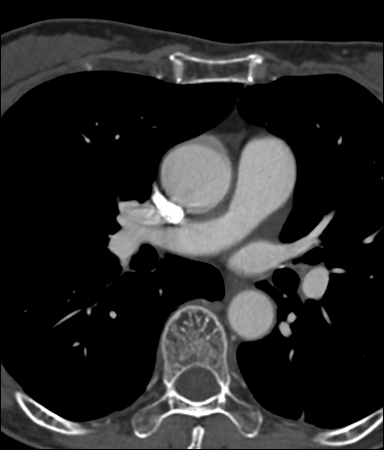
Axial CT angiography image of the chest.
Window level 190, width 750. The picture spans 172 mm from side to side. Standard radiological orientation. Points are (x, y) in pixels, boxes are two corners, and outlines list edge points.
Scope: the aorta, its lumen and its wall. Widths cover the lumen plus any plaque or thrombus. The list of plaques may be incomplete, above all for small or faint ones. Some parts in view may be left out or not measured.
FINDINGS
Ascending aorta (215, 182): no dissection or stenosis seen.
Descending thoracic aorta outline (243, 290) (261, 291) (275, 305) (275, 323) (270, 331) (260, 338) (240, 338) (228, 324) (228, 305) (231, 299): single lumen, without aneurysm or stenosis, measuring 23 by 22 mm.
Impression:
No dissection or stenosis here.